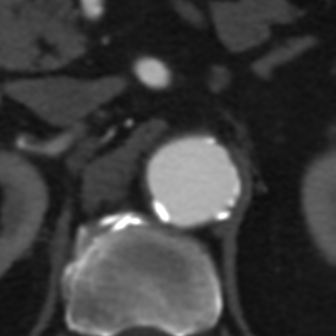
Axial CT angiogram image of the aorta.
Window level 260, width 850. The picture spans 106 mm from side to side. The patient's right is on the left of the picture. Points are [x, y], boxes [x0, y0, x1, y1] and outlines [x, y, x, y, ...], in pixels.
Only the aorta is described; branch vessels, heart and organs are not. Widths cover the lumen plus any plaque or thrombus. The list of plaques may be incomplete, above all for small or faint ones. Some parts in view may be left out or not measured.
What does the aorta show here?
[{"segment": "aorta", "location": "outline [186, 136, 211, 136, 221, 143, 244, 177, 244, 192, 216, 220, 192, 227, 165, 227, 156, 216, 147, 185, 147, 163, 162, 145]", "finding": "wider than usual", "size": "about 30 mm across", "contrast-filled lumen": "near 420 HU", "wall calcification": "[162, 213], on the right posterior side"}]